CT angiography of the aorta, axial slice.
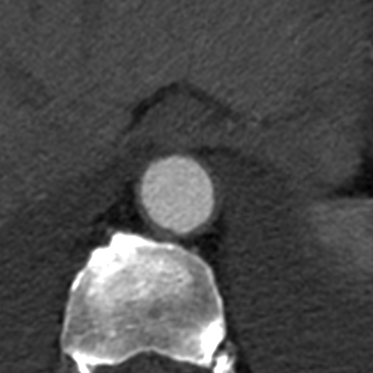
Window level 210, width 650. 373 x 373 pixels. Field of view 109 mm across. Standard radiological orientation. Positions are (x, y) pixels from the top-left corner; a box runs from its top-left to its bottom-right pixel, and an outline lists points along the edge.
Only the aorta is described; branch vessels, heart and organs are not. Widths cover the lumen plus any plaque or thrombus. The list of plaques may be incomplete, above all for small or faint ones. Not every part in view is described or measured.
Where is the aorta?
(137, 151)-(221, 235).
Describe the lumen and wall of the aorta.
Patent lumen: outline (169, 158) (194, 162) (209, 179) (209, 214) (188, 230) (162, 226) (143, 202) (143, 183) (150, 182) (145, 178) (146, 172). Non-calcified wall material: outline (141, 203) (155, 222) (172, 227) (175, 235) (155, 230) (141, 216), along the right posterior wall; outline (167, 151) (197, 153) (216, 170) (221, 182) (221, 204) (214, 218) (209, 215) (212, 188) (206, 173) (184, 157) (160, 159) (160, 153), along the left anterior wall.
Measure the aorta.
25 x 25 mm.
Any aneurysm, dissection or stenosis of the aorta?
Single lumen, without aneurysm or stenosis.